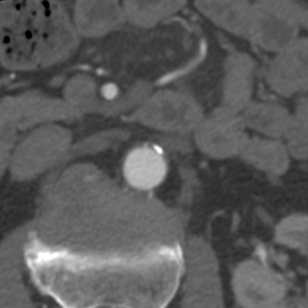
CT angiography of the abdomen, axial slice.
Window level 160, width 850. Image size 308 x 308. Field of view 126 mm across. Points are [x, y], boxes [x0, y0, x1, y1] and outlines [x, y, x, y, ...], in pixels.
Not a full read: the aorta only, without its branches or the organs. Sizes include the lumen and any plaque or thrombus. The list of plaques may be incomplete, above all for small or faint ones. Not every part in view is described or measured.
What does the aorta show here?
Abdominal aorta: outline [144, 146, 158, 146, 162, 150, 165, 164, 164, 175, 151, 188, 131, 185, 124, 173, 127, 157]
- finding: no aneurysm, dissection or stenosis
- size: diameter about 18 mm
- lumen: about 340 HU
- wall calcification: [159, 150], along the left anterior wall